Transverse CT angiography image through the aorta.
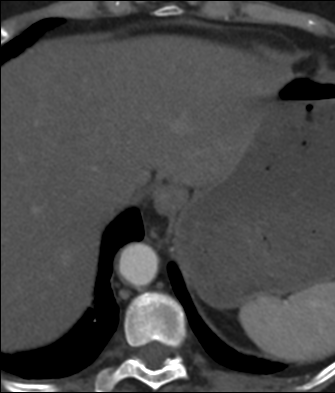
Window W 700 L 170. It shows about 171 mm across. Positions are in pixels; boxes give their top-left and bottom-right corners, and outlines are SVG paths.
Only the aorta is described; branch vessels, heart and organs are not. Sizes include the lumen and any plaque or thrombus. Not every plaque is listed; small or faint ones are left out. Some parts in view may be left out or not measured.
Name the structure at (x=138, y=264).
Patent lumen of the aorta.
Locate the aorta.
x1=117 y1=244 x2=156 y2=285.
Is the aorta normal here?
No aneurysm, dissection or stenosis.
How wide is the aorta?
About 21 mm across.
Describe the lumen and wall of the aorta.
Patent lumen: near 260 HU.